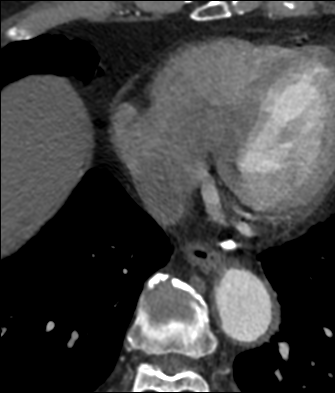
CT angiography of the chest, axial slice.
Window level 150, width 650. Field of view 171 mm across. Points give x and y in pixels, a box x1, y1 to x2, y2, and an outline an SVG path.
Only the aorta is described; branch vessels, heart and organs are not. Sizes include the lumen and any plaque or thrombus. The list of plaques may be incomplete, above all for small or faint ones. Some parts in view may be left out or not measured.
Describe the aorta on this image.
Descending thoracic aorta: x1=210 y1=261 x2=278 y2=346
- finding: wider than usual
- size: about 32 mm wide, cut at a slant
- lumen: outline M230 269L249 272L262 284L269 296L270 320L266 329L254 340H239L232 337L223 328L216 301V288L220 286L221 279Z
- non-calcified plaque or thrombus: outline M212 294L215 295L221 324L212 313Z, on the right side; outline M227 261H239L247 269L230 268L217 284L216 271Z, on the anterior side; outline M264 283L273 292L277 304V325L264 342L254 346L237 345L227 336L244 342L254 341L269 325L271 303L270 296L263 286Z, along the left posterior wall